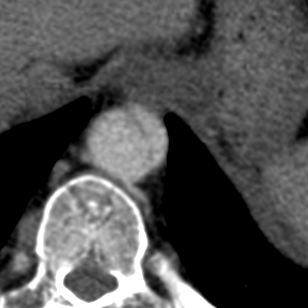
CT angiography of the aorta, axial slice.
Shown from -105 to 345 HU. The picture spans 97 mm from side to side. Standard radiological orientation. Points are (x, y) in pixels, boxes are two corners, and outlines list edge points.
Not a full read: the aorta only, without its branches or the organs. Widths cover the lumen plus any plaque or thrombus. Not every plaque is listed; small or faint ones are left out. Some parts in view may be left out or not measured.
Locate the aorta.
(89, 108)-(165, 182).
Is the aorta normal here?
Dissected, with a true and a false lumen.
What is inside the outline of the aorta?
True lumen: (154, 137), along the left wall, about 170 HU. False lumen: outline (112, 111) (127, 113) (128, 124) (136, 132) (135, 143) (145, 173) (134, 182) (113, 178) (89, 156) (89, 139) (95, 124), on the right side, near 190 HU.
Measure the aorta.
About 24 mm across.